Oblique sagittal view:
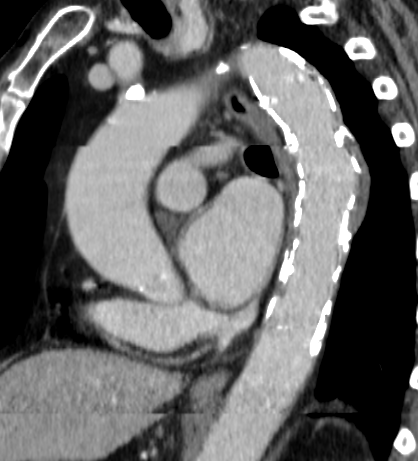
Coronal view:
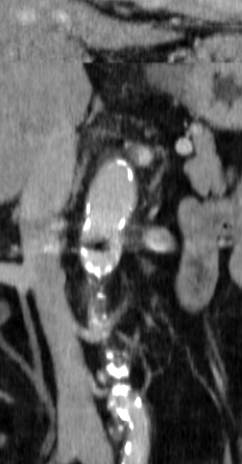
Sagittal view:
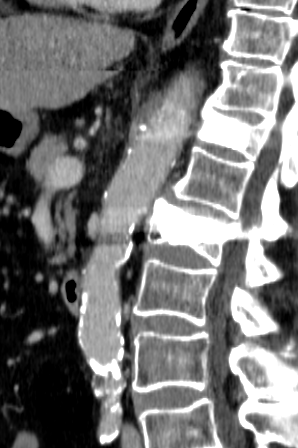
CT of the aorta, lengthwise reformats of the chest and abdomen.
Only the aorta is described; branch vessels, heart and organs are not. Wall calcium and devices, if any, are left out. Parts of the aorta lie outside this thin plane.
This is a venous-phase CT. Attenuation in the aorta is near 160 HU.